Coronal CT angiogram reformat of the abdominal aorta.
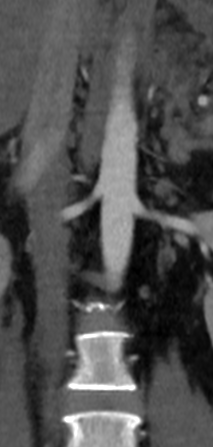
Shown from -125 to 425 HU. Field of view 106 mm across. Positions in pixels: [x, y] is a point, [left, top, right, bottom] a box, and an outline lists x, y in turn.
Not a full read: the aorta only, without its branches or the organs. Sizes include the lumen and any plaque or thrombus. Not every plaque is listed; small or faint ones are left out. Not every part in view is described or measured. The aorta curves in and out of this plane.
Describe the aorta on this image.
Aorta from the diaphragm to the abdominal part: [95, 87, 140, 279]
- finding: unremarkable
- size: up to about 18 mm wide on this picture